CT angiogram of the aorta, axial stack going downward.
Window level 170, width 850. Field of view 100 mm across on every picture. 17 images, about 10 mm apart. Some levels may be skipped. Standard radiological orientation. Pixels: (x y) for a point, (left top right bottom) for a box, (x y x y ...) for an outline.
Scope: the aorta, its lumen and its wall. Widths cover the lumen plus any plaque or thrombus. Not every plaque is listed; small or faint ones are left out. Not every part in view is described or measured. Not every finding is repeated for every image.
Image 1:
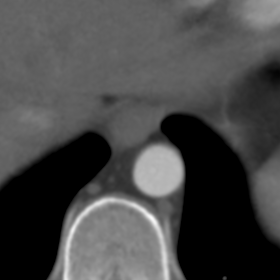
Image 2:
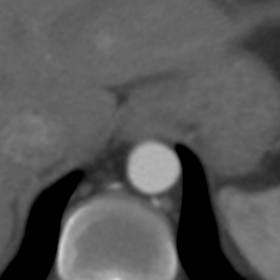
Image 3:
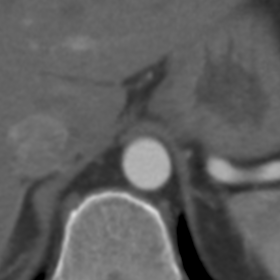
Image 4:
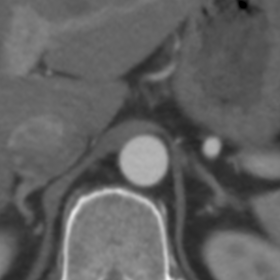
Image 2. Aorta outline (143 143 162 145 176 157 177 176 162 191 142 191 130 177 130 158): normal, 18 x 17 mm.
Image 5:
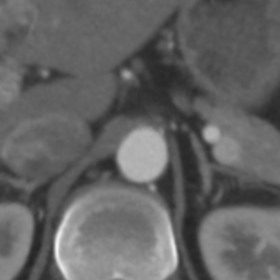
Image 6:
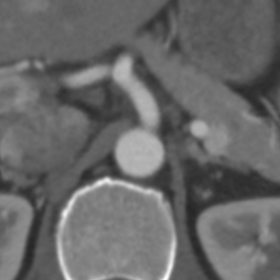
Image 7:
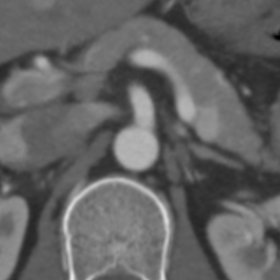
Image 5. Aorta outline (137 128 159 132 166 147 166 162 149 181 130 179 118 164 120 143): normal, diameter about 19 mm.
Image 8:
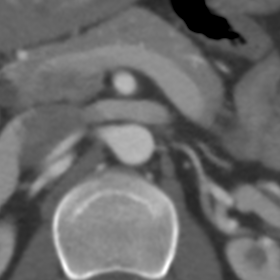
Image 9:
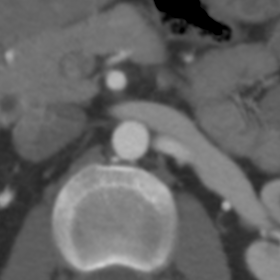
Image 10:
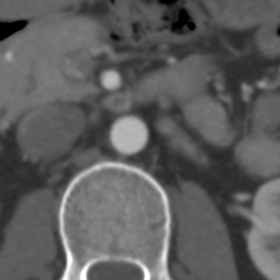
Image 10. Abdominal aorta outline (124 117 137 118 146 129 146 141 132 153 122 153 111 142 113 126): normal, measuring 13 by 12 mm.
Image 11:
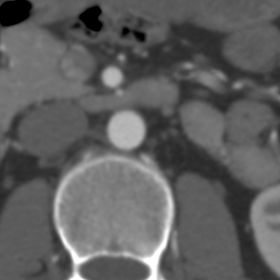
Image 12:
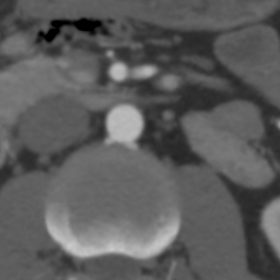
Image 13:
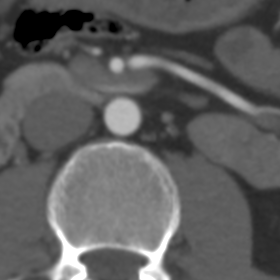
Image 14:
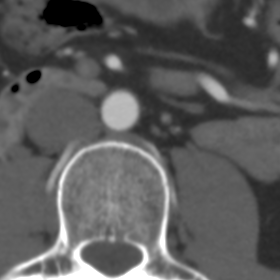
Image 14. Abdominal aorta outline (113 94 128 94 136 105 134 119 124 127 111 127 103 117 103 106): normal, measuring 13 by 12 mm.
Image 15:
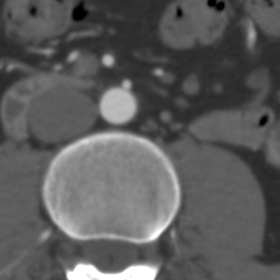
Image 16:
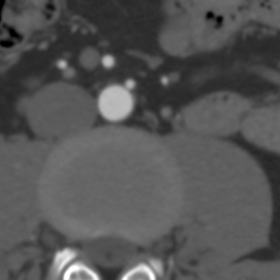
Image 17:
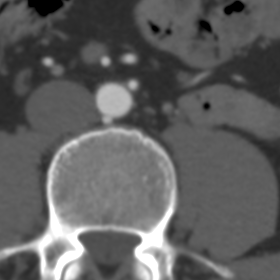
Image 15. Abdominal aorta outline (110 90 124 90 132 98 132 112 121 121 111 121 102 112 103 97): unremarkable, 12 x 11 mm.
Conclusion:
Normal aorta on these images.